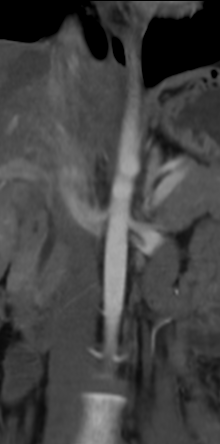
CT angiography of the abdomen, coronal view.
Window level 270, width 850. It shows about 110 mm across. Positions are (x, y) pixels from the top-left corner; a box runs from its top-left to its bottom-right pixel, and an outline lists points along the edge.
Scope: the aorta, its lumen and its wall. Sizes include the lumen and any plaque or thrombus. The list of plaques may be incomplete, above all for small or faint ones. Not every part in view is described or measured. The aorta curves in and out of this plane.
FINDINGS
Abdominal aorta outline (128, 119) (134, 120) (138, 169) (131, 178) (131, 192) (127, 203) (127, 213) (132, 225) (127, 228) (125, 236) (121, 309) (113, 338) (108, 338) (104, 306) (105, 250) (110, 219) (109, 210) (113, 201) (113, 185) (119, 171) (122, 135): normal, only partly in this plane.
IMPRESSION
Normal aorta here.